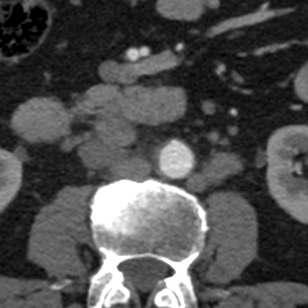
Axial CT angiogram image of the abdomen.
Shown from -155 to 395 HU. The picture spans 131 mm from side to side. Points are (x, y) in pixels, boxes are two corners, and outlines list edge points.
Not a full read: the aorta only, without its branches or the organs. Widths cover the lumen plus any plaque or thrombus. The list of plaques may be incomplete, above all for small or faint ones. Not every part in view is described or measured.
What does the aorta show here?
[{"segment": "abdominal aorta", "location": "outline (170, 141) (180, 141) (192, 153) (192, 167) (181, 178) (167, 176) (152, 163) (154, 150)", "finding": "not aneurysmal, dissected or narrowed", "size": "diameter about 17 mm", "non-calcified wall material": "(155, 158), along the right wall, near 50 HU"}]